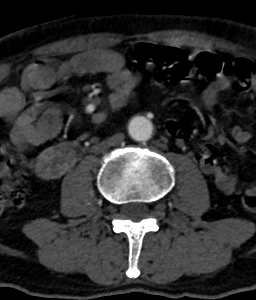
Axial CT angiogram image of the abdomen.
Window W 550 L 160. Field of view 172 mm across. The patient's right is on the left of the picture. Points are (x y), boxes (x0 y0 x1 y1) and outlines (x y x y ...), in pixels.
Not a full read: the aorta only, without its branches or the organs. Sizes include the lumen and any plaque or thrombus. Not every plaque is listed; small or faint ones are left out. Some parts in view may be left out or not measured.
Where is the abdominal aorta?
(129 117 151 140).
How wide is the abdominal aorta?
About 16 mm across.
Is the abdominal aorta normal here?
Not aneurysmal, dissected or narrowed.
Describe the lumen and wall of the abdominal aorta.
Lumen: about 260 HU.